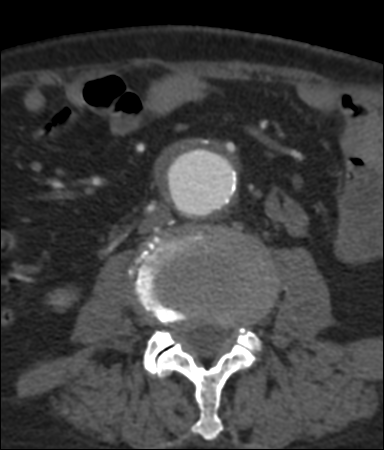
Transverse CT angiogram image through the abdomen.
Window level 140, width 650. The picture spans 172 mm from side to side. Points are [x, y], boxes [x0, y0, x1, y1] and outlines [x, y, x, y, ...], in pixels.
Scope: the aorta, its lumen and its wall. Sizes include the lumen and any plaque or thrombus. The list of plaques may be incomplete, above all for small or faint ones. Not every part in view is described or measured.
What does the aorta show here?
Abdominal aorta [155, 138, 242, 218]: aneurysm, measuring 39 by 36 mm. Lumen: outline [194, 150, 206, 150, 221, 156, 236, 173, 233, 177, 236, 183, 231, 185, 233, 194, 228, 202, 204, 215, 188, 214, 179, 209, 171, 197, 168, 180, 168, 171, 176, 159], about 260 HU. Non-calcified wall material: outline [188, 138, 198, 138, 203, 149, 182, 153, 170, 165, 167, 183, 170, 197, 174, 202, 174, 207, 171, 207, 161, 197, 156, 186, 156, 165, 161, 154, 171, 144], along the right anterior wall; outline [210, 141, 226, 146, 236, 156, 242, 173, 240, 184, 237, 184, 236, 167, 221, 155, 206, 149], along the left anterior wall. Wall calcification: [233, 188], along the left wall.